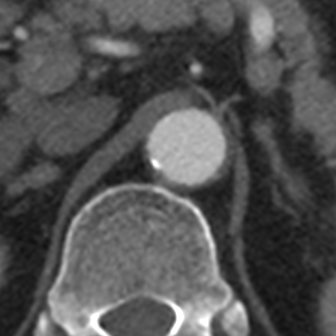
CT angiography of the aorta, axial slice.
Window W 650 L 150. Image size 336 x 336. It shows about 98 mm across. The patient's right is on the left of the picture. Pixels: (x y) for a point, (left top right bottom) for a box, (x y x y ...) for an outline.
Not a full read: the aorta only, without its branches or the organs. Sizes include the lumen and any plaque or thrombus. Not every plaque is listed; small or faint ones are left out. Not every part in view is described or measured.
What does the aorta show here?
[{"segment": "aorta", "location": "(149 110 224 183)", "finding": "single lumen, without aneurysm or stenosis", "size": "about 22 mm across", "patent lumen": "about 280 HU", "calcified plaque": "(155 163), on the right posterior side"}]